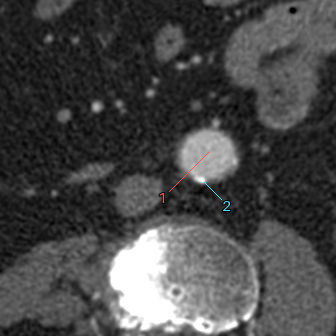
CT angiogram of the abdomen, axial slice.
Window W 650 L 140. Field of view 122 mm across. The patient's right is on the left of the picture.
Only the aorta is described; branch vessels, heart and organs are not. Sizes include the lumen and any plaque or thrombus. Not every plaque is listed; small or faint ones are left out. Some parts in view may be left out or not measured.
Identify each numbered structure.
1. Patent lumen of the abdominal aorta.
2. Calcified plaque in the abdominal aorta.
No aneurysm, dissection or stenosis here. Atherosclerosis, with aortic wall calcification.